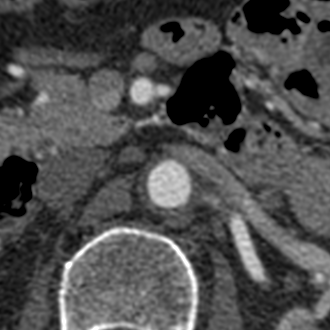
Axial CT angiography image of the abdomen.
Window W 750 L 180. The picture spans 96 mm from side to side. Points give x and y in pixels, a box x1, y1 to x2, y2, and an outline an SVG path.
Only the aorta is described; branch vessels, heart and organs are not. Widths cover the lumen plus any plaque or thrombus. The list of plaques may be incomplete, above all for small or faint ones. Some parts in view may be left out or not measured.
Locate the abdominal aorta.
x1=149 y1=160 x2=189 y2=205.
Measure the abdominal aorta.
Measuring 14 by 12 mm.
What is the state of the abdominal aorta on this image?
Not aneurysmal, dissected or narrowed.
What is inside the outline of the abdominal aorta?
Lumen: near 360 HU.